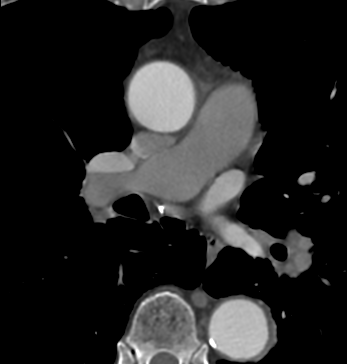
Transverse CT angiography image through the chest.
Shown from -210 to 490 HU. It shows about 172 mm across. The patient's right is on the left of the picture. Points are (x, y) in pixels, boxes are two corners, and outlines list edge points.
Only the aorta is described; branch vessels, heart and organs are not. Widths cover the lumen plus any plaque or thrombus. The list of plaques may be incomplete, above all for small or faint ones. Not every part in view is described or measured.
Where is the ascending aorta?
(127, 61)-(195, 132).
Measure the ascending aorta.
Measuring 36 by 34 mm.
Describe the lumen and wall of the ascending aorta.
Contrast-filled lumen: about 310 HU.
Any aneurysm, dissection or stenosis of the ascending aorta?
Slightly wide (borderline), with no dissection or stenosis.
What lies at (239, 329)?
Contrast-filled lumen of the descending aorta.
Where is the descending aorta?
(209, 299)-(269, 359).
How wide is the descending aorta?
About 31 mm across.
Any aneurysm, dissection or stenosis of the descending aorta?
Mild dilatation; no dissection or stenosis.
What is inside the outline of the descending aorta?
Contrast-filled lumen: about 300 HU. Calcified plaque: (212, 343), on the right posterior side.